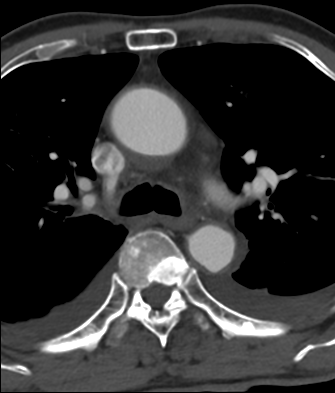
CT angiogram of the chest, axial slice.
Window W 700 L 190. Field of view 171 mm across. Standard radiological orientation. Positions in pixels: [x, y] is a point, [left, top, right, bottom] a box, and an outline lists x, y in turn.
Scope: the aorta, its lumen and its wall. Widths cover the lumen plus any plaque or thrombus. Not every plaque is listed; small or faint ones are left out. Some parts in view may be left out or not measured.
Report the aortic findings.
Ascending aorta: outline [138, 89, 154, 90, 171, 100, 180, 110, 184, 120, 184, 138, 173, 151, 165, 154, 146, 154, 136, 151, 127, 146, 115, 132, 113, 126, 115, 105, 127, 93]
- finding: borderline in width, below aneurysm size; no dissection or stenosis
- size: 39 x 32 mm
Descending aorta: outline [208, 219, 228, 220, 241, 233, 243, 253, 240, 260, 231, 269, 225, 271, 204, 270, 191, 257, 189, 237, 202, 221]
- finding: no aneurysm, dissection or stenosis
- size: about 28 mm across
- lumen: outline [206, 227, 218, 228, 228, 233, 233, 243, 230, 259, 216, 270, 208, 269, 193, 256, 190, 250, 189, 237]
- non-calcified plaque or thrombus: outline [208, 219, 228, 220, 241, 233, 243, 253, 240, 260, 231, 269, 220, 270, 233, 254, 234, 243, 231, 235, 213, 226, 193, 231, 202, 221], along the left anterior wall